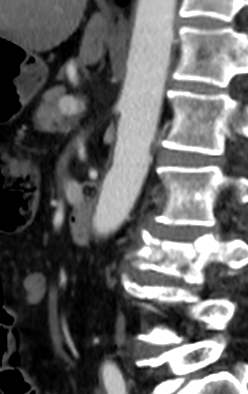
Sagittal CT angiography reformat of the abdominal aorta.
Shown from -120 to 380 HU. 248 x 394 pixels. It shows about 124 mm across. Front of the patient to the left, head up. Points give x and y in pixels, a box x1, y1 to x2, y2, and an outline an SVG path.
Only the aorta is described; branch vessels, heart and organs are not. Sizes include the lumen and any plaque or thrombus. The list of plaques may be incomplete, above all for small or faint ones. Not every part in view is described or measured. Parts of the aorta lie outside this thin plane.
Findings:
Aorta from the descending thoracic part to the abdominal part outline M139 0L177 1L174 46L169 52L154 133L147 150L152 159L146 167L126 216L113 229L99 231L94 218L100 201L105 171L111 160L109 153L117 144L121 119L119 104L127 78V62L132 49Z: single lumen, without aneurysm or stenosis, greatest width here about 21 mm.
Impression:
No aneurysm, dissection or stenosis here.